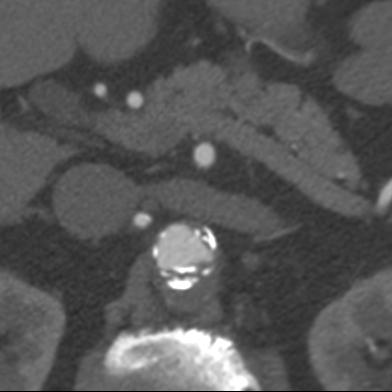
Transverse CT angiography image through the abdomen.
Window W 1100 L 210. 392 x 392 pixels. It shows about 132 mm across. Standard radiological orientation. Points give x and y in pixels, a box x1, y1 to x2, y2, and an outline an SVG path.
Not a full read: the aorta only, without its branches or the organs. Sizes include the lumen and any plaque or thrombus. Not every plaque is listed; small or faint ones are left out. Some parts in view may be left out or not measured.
Findings:
Abdominal aorta outline M185 221H202L210 225L222 241L220 281L212 299L196 311H179L163 299L157 265L151 257V243L157 231L171 223Z: stenosis, 32 x 24 mm. Patent lumen: outline M183 226L190 229L192 239L206 247L205 259L195 264H173L171 268L158 266L159 243L165 237L170 239L171 234Z, on the right anterior side, 25% of the cross-section, about 410 HU. Non-calcified plaque or thrombus: outline M218 250L222 251V271L212 299L196 311H179L171 307L163 299L159 285L164 284L171 294L191 291L217 271L209 267V262Z, along the posterior wall, about 60 HU. Wall calcification: (x=155, y=252), along the right anterior wall; (x=183, y=285), along the posterior wall; (x=211, y=239), on the left anterior side.
Summary:
Stenosis of the abdominal aorta. Aortic wall calcification.